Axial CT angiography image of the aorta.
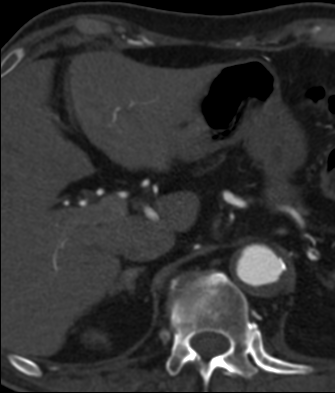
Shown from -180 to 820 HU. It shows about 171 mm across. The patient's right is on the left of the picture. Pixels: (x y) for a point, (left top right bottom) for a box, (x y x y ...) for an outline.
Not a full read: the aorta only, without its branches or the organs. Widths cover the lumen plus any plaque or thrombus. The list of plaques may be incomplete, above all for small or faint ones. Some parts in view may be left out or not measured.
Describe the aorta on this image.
Aorta: outline (249 244 265 245 279 254 287 263 286 279 282 287 274 294 269 296 250 295 234 280 232 275 233 258 241 248)
- finding: mild dilatation
- size: diameter about 28 mm
- patent lumen: (258 265), about 530 HU
- non-calcified wall material: outline (241 248 243 250 236 265 236 274 239 278 252 286 259 286 275 282 282 271 285 271 286 279 277 292 269 296 253 296 236 283 232 275 232 261), on the posterior side, near 50 HU
- wall calcification: (283 266), on the left side